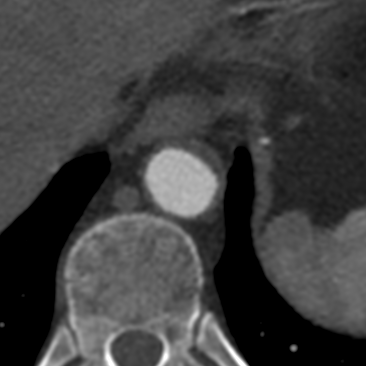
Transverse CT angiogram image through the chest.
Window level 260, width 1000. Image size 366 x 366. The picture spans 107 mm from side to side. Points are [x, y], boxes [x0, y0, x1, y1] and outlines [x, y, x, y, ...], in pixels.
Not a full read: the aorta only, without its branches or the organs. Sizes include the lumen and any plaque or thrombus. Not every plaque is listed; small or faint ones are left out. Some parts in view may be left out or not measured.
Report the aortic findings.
Descending thoracic aorta outline [163, 149, 186, 151, 205, 163, 216, 177, 212, 200, 195, 215, 165, 210, 146, 184, 146, 168]: not aneurysmal, dissected or narrowed, 22 x 18 mm. Contrast-filled lumen: about 450 HU.